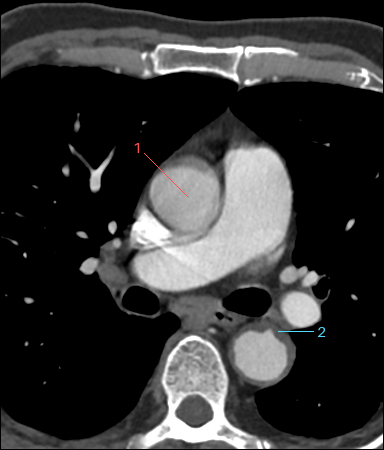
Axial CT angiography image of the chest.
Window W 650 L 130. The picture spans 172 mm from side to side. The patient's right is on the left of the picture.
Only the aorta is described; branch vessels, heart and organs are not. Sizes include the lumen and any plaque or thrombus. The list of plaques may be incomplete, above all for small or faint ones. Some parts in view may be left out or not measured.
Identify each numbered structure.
1. Lumen of the proximal ascending aorta.
2. Non-calcified wall material in the descending aorta.
No aneurysm, dissection or stenosis here. Atherosclerosis, with non-calcified plaque or thrombus.